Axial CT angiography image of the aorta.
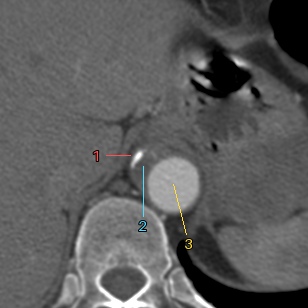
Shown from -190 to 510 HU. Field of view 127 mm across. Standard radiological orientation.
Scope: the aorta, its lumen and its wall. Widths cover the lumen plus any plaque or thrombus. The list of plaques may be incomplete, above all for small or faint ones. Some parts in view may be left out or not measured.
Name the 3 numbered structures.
1. Wall calcification in the aorta.
2. Non-calcified wall material in the aorta.
3. True lumen of the aorta.
Dissection of the aorta. Aortic wall calcification.